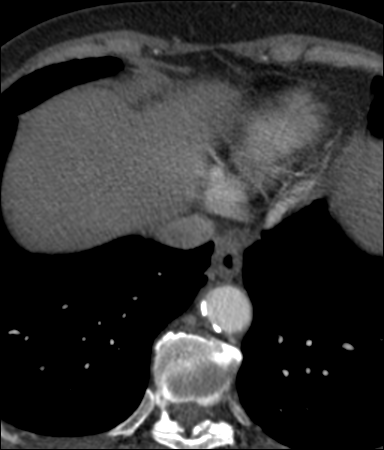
CT angiogram of the chest, axial slice.
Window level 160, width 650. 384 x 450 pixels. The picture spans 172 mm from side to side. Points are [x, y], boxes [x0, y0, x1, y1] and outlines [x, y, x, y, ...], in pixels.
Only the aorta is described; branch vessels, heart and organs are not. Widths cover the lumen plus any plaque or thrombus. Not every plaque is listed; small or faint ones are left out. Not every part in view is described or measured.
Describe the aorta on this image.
Descending thoracic aorta: [200, 285, 248, 332]
- finding: no aneurysm, dissection or stenosis
- size: 23 x 21 mm
- patent lumen: outline [223, 287, 238, 290, 248, 305, 248, 320, 239, 329, 231, 332, 209, 319, 207, 296, 216, 288], about 290 HU
- wall calcification: [203, 307], along the right wall; [217, 329], on the posterior side